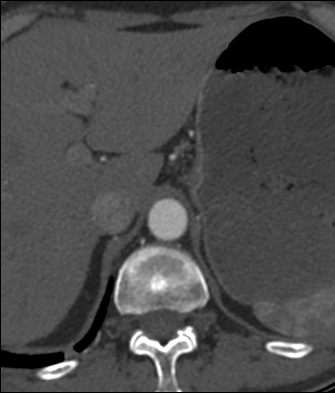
Axial CT angiography image of the aorta.
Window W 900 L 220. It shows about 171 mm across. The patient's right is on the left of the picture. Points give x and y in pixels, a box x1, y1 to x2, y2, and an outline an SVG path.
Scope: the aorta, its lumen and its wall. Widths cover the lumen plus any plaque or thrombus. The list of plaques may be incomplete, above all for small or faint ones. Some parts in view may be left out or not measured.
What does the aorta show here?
Aorta x1=148 y1=199 x2=186 y2=239: no aneurysm, dissection or stenosis, diameter about 21 mm. Contrast-filled lumen: near 340 HU.